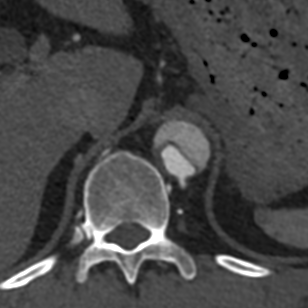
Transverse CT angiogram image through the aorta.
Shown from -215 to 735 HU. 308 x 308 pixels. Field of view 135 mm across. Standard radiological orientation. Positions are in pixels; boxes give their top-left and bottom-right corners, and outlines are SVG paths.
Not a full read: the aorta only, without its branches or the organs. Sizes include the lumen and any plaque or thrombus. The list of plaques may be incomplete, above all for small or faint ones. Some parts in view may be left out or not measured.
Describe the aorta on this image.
Aorta x1=156 y1=120 x2=209 y2=178: dissection, 26 x 22 mm. True lumen: outline M167 145L180 150L190 160V164L195 168L191 175L178 178L165 168L162 159L165 154L161 151Z, on the posterior side, about 420 HU. False lumen: outline M174 120H182L198 128L207 140L209 156L201 167L191 162L188 153L175 141L168 138L161 144H156L157 132Z, along the left anterior wall, near 270 HU.